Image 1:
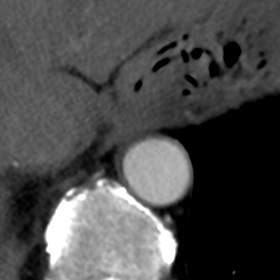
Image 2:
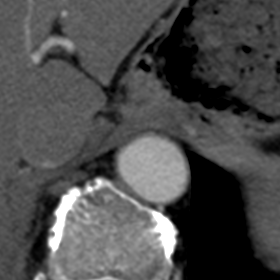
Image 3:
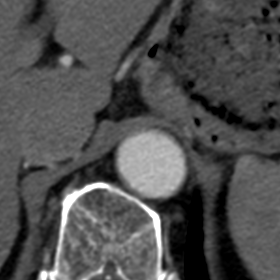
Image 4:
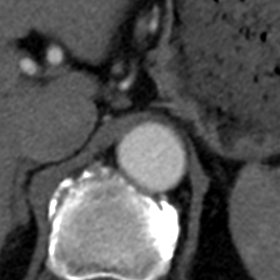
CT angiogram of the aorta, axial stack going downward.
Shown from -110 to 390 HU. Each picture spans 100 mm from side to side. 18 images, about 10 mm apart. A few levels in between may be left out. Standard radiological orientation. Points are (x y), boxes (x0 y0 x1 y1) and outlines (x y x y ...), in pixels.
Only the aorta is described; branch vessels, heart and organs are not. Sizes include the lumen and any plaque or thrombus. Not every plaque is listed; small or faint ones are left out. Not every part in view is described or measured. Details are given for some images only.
Image 4. Aorta outline (142 123 167 127 182 146 182 174 165 190 150 190 138 184 119 163 121 139): single lumen, without aneurysm or stenosis, about 24 mm across.
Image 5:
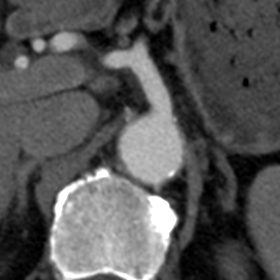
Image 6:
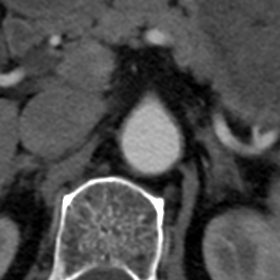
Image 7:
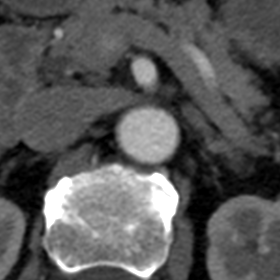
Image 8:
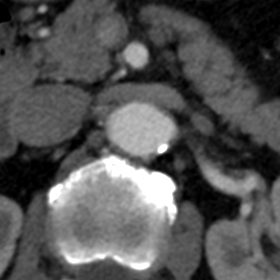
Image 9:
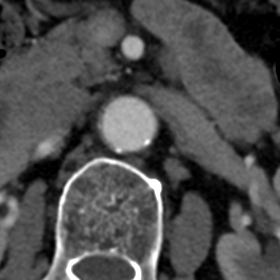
Image 5. Aorta outline (150 112 169 114 182 138 180 165 159 184 134 180 117 159 117 141 123 129): single lumen, without aneurysm or stenosis, diameter about 25 mm.
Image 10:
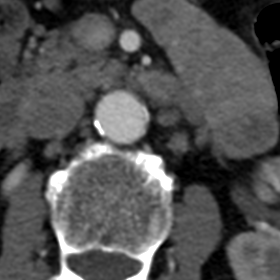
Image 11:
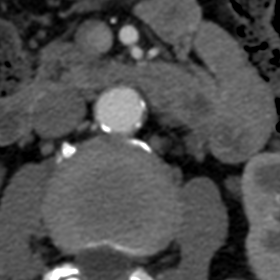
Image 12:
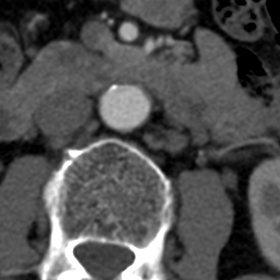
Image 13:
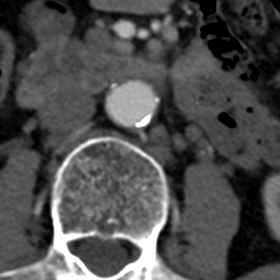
Image 11. Abdominal aorta outline (112 86 130 86 143 103 141 124 124 135 106 133 93 116 95 99): single lumen, without aneurysm or stenosis, diameter about 18 mm.
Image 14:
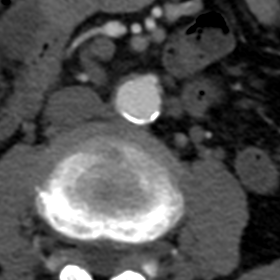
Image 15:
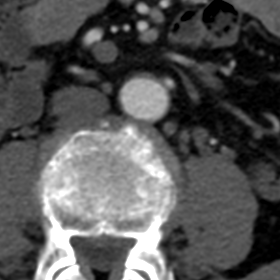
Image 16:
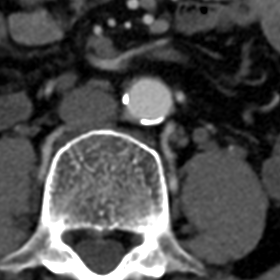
Image 16. Abdominal aorta outline (142 78 158 80 169 90 171 97 169 111 152 126 135 124 121 107 123 93): no aneurysm, dissection or stenosis, about 17 mm across. Lumen: (150 99). Calcified plaque: (125 99), on the right side; (145 122), on the posterior side.
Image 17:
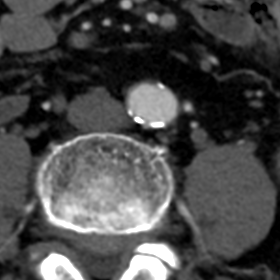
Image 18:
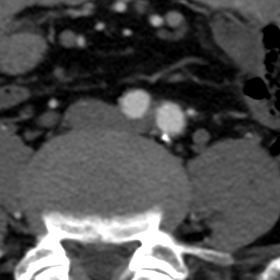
Image 17. Abdominal aorta outline (142 82 163 84 177 102 175 116 161 128 141 128 127 113 127 93): not aneurysmal, dissected or narrowed, measuring 19 by 17 mm. Lumen: (153 103). Calcified plaque: (138 120), on the right posterior side; (159 124), on the left posterior side; (161 86), on the left anterior side.
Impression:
No aneurysm, dissection or stenosis on these images. Atherosclerosis, with calcified plaque.